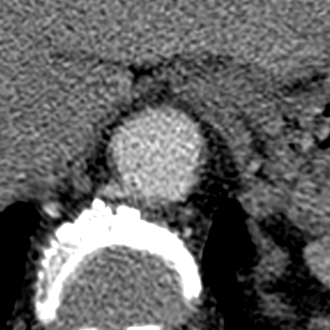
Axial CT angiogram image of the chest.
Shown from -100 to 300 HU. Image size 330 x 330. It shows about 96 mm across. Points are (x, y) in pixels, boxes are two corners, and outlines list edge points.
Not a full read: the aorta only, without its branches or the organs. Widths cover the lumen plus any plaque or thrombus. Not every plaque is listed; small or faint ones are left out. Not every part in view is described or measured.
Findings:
Descending thoracic aorta (111, 109)-(200, 200): not aneurysmal, dissected or narrowed, measuring 28 by 26 mm. Contrast-filled lumen: near 180 HU.
Summary:
No aneurysm, dissection or stenosis here.